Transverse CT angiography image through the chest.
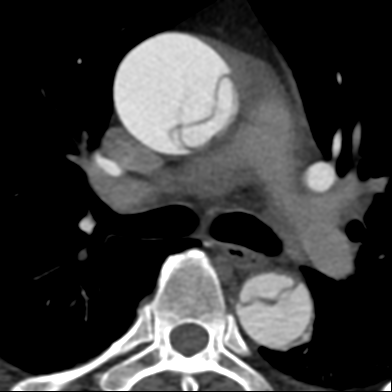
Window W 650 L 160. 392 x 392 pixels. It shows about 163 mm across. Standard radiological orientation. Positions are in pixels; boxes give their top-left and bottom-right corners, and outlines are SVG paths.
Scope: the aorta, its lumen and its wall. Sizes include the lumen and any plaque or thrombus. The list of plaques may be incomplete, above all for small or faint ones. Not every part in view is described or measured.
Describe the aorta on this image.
[{"segment": "ascending aorta", "location": "outline M161 33H186L210 46L227 64L230 80L237 93V112L233 119L207 142L188 153L146 150L127 131L115 107L114 83L120 64L132 49Z", "finding": "dissection", "size": "51 x 50 mm", "true lumen": "outline M229 79L237 93V112L233 119L203 145L186 147L190 151L184 153L185 148L177 139L180 125L206 115Z, on the left posterior side", "false lumen": "(x=166, y=81), near 380 HU"},
{"segment": "descending thoracic aorta", "location": "outline M262 273L289 276L306 288L311 301L309 323L287 348H272L255 341L244 330L236 314V304L242 287L251 278Z", "finding": "dissection", "size": "32 x 31 mm", "true lumen": "outline M262 273L289 276L293 280L291 291L272 299H239L244 284Z, along the anterior wall, about 290 HU", "false lumen": "(x=278, y=323), along the posterior wall, about 300 HU"}]
Stanford type A dissection, since it involves the ascending aorta.